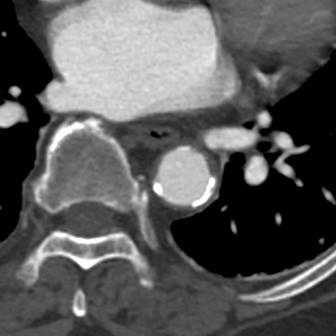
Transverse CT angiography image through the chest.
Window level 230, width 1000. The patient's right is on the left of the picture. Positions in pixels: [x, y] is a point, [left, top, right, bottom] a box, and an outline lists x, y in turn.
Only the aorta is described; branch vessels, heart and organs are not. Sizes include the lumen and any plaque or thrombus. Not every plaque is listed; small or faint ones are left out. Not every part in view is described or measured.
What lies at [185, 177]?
Contrast-filled lumen of the descending thoracic aorta.
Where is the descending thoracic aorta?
[153, 146, 216, 211].
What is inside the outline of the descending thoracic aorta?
Contrast-filled lumen: outline [174, 150, 201, 155, 209, 171, 208, 188, 193, 203, 171, 202, 164, 197, 160, 166], near 490 HU. Wall calcification: [157, 188], along the right wall; [184, 149], on the anterior side; [203, 199], along the left posterior wall.
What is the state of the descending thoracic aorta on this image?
Single lumen, without aneurysm or stenosis.